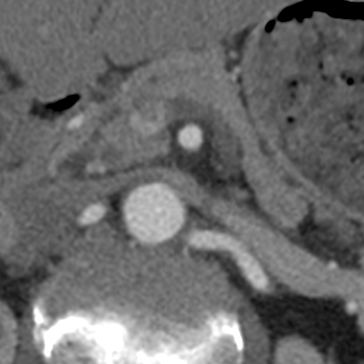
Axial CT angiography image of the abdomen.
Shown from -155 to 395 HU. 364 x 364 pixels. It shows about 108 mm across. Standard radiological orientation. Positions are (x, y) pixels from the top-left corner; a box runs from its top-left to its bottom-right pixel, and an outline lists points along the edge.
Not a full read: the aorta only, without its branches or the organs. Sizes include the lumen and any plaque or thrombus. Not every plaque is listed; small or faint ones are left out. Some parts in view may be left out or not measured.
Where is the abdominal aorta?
Outline (145, 185) (163, 185) (182, 209) (180, 226) (161, 241) (142, 241) (126, 218) (128, 198).
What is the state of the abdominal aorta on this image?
Single lumen, without aneurysm or stenosis.
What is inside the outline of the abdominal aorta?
Contrast-filled lumen: near 240 HU.
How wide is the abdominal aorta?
About 17 mm across.